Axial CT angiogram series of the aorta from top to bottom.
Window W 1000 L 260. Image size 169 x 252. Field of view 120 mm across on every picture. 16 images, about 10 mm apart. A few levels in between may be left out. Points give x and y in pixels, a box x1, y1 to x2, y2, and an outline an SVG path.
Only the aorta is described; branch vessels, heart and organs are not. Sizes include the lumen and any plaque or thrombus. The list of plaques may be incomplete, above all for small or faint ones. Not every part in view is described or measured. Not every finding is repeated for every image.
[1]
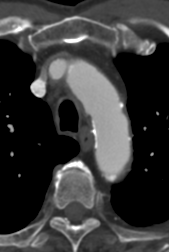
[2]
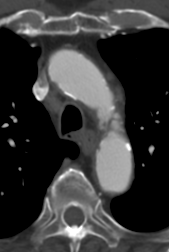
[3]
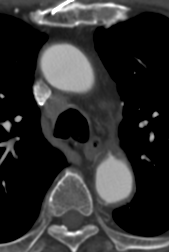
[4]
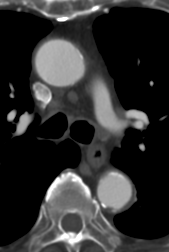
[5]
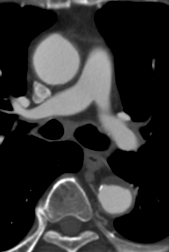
Image 2. Aortic arch outline M60 51L82 52L108 83L114 111L121 121L120 135L130 146L131 180L119 194L104 193L93 177L95 151L107 136L106 126L100 119L97 109L65 94L47 73V64Z: no aneurysm, dissection or stenosis, cut lengthwise, about 28 mm wide. Non-calcified plaque or thrombus: (x=96, y=178). Wall calcification: (x=69, y=94); (x=111, y=108); (x=128, y=147).
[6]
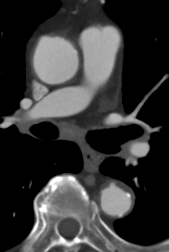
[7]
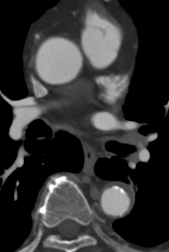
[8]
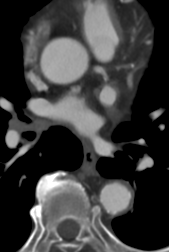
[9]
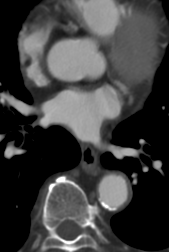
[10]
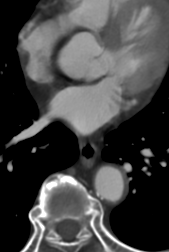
Image 7. Proximal ascending aorta outline M51 39L66 40L70 42L79 53L80 65L75 75L68 80L62 82H49L39 74L37 68L39 50L46 41Z: no aneurysm, dissection or stenosis, diameter about 32 mm. Descending thoracic aorta outline M113 183L124 184L132 194V203L129 210L120 216L107 214L101 205L104 190Z: no aneurysm, dissection or stenosis, measuring 25 by 23 mm. Patent lumen: (x=114, y=202). Non-calcified plaque or thrombus: (x=130, y=196), on the left anterior side. Wall calcification: (x=121, y=190), on the anterior side.
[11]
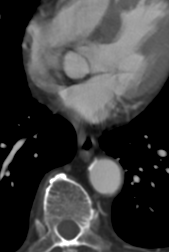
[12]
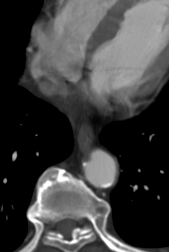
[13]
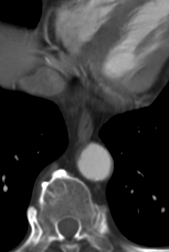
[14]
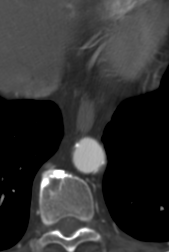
Image 13. Aorta outline M84 143H95L108 155V172L99 180H91L87 177L81 171L76 162V151Z: single lumen, without aneurysm or stenosis, about 23 mm wide, cut at a slant. Non-calcified plaque or thrombus: (x=80, y=150), along the right anterior wall.
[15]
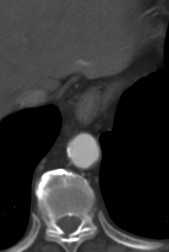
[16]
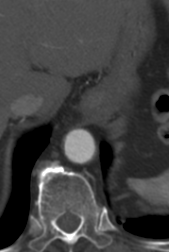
Image 16. Aorta outline M75 130L85 131L92 140L93 151L91 155L83 161L72 159L65 150L67 136Z: single lumen, without aneurysm or stenosis, measuring 23 by 20 mm.
Conclusion:
No aneurysm, dissection or stenosis on these images. Atherosclerosis, with calcified plaque and non-calcified plaque or thrombus.